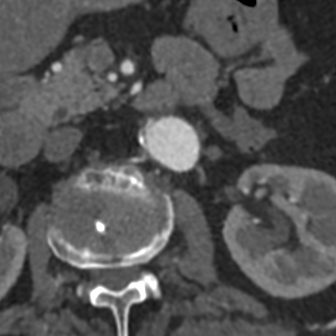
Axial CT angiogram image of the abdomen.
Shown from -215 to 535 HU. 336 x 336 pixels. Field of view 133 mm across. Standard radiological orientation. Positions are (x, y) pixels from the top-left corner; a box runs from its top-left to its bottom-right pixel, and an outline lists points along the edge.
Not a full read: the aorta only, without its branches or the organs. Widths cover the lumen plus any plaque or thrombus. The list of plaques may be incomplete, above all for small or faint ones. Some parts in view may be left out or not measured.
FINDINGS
Abdominal aorta outline (162, 119) (179, 119) (194, 132) (198, 151) (189, 167) (174, 169) (138, 143) (138, 133): no aneurysm, dissection or stenosis, short axis about 18 mm (oblique cut). Patent lumen: about 340 HU.
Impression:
No aneurysm, dissection or stenosis here.